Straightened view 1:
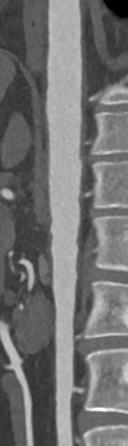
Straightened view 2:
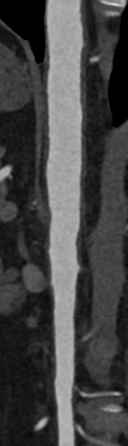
CT angiogram: the aorta straightened along its center line, two perpendicular views.
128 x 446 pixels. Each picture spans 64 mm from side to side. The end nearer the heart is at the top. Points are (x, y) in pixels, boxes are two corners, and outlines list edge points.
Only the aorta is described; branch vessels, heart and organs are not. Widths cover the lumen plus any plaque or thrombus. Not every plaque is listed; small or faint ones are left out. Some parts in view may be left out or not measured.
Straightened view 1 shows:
Aorta from the descending thoracic part to the abdominal part outline (49, 0) (79, 0) (80, 14) (78, 153) (81, 172) (77, 200) (77, 275) (71, 325) (70, 445) (59, 445) (56, 406) (57, 313) (48, 183) (50, 132) (46, 112): unremarkable, greatest width here about 17 mm.
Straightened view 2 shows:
Aorta from the descending thoracic part to the abdominal part outline (48, 0) (79, 0) (82, 31) (79, 57) (81, 169) (78, 229) (74, 243) (79, 267) (74, 286) (73, 378) (70, 388) (73, 445) (59, 445) (59, 405) (55, 392) (55, 296) (49, 254) (52, 215) (46, 174) (50, 150): unremarkable, up to about 17 mm wide on this picture.
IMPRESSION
Normal aorta here.